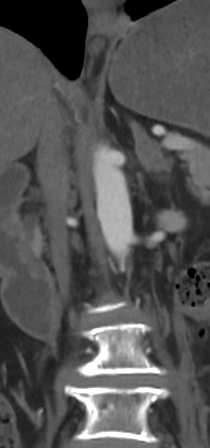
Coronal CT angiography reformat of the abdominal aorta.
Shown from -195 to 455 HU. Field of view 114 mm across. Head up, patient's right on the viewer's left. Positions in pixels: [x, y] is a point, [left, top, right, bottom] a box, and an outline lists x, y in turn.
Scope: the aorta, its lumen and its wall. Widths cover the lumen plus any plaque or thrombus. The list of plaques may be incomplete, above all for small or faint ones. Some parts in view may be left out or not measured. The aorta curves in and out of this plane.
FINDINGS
Abdominal aorta [94, 148, 132, 255]: single lumen, without aneurysm or stenosis, up to about 18 mm wide on this picture.
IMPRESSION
No aneurysm, dissection or stenosis here.